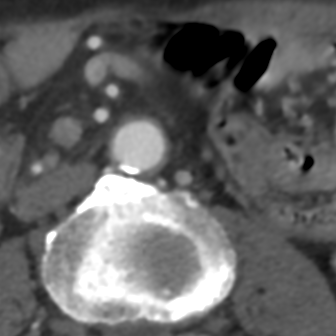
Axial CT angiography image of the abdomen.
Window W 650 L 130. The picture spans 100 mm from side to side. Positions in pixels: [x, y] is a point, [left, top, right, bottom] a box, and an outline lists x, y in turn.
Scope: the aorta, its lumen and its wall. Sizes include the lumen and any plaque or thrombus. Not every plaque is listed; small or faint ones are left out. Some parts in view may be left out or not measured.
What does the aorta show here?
Abdominal aorta [109, 113, 169, 175]: single lumen, without aneurysm or stenosis, measuring 19 by 18 mm. Contrast-filled lumen: outline [132, 120, 150, 120, 162, 132, 162, 159, 148, 171, 142, 172, 126, 162, 118, 163, 111, 156, 111, 141, 116, 132], near 290 HU. Calcified plaque: [130, 170], along the right posterior wall.